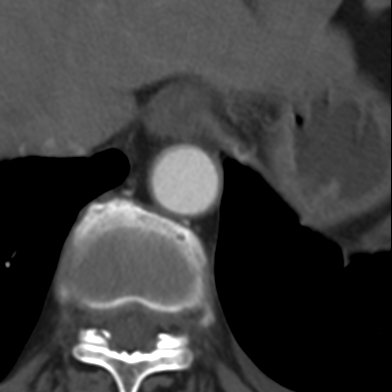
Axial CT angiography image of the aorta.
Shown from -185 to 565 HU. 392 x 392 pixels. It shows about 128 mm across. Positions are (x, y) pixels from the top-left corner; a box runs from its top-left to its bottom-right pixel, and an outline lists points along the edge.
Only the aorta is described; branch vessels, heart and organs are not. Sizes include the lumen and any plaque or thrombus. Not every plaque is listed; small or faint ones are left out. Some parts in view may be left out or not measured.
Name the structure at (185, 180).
Patent lumen of the aorta.
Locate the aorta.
(153, 147)-(217, 214).
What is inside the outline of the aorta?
Patent lumen: near 350 HU.
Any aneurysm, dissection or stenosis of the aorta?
Not aneurysmal, dissected or narrowed.
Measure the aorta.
Diameter about 22 mm.